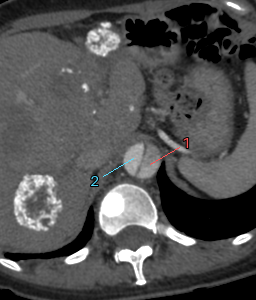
Axial CT angiography image of the aorta.
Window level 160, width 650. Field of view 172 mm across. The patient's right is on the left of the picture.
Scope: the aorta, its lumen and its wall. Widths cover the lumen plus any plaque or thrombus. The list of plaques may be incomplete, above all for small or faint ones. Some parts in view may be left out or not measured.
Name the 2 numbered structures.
1. False lumen of the aorta.
2. True lumen of the aorta.
Dissection of the aorta.